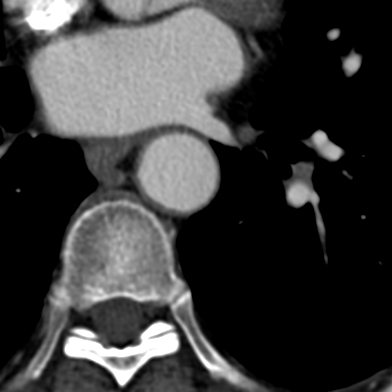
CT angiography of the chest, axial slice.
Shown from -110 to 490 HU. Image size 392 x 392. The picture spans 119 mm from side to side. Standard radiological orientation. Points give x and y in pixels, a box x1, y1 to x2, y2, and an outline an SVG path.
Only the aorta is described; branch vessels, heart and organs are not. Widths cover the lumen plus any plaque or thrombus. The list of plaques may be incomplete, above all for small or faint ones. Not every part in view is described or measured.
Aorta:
Descending thoracic aorta x1=136 y1=131 x2=217 y2=211: single lumen, without aneurysm or stenosis, measuring 25 by 24 mm.
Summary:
No aneurysm, dissection or stenosis here.